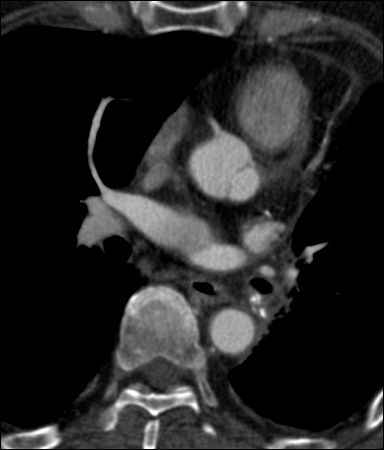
CT angiography of the chest, axial slice.
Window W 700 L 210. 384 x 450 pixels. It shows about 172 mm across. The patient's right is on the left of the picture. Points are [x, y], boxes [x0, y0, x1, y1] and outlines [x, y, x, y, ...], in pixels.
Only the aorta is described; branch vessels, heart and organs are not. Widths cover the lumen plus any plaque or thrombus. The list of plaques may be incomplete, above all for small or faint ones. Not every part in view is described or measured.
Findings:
Proximal ascending aorta [189, 134, 258, 200]: single lumen, without aneurysm or stenosis, about 28 mm wide, cut at a slant.
Descending aorta [210, 309, 254, 353]: not aneurysmal, dissected or narrowed, about 20 mm across.
IMPRESSION
No aneurysm, dissection or stenosis here.